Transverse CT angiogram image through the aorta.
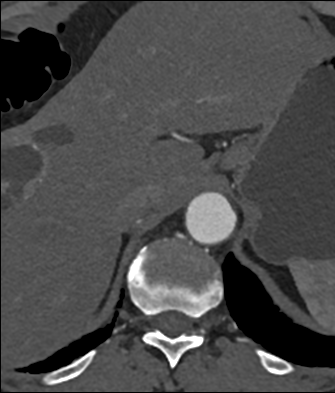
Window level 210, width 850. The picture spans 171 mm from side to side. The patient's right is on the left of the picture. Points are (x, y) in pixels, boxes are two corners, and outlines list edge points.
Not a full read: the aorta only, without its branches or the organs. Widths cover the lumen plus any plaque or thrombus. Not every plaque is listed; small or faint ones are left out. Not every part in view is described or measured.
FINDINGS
Aorta (187, 193)-(235, 241): not aneurysmal, dissected or narrowed, measuring 25 by 25 mm.
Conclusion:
No aneurysm, dissection or stenosis here.